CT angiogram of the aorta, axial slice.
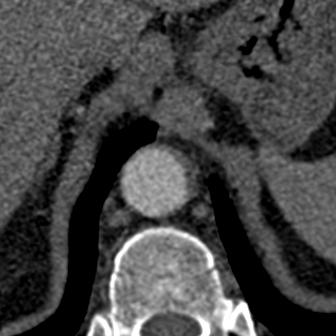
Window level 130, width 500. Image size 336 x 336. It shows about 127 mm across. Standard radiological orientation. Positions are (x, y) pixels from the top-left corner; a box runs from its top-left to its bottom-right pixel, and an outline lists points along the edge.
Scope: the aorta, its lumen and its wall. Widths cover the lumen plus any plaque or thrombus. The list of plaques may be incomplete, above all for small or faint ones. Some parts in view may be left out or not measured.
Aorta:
Aorta (121, 143)-(197, 218): mild dilatation, measuring 29 by 29 mm. Lumen: outline (146, 149) (153, 153) (155, 150) (166, 150) (184, 169) (186, 200) (165, 214) (143, 215) (123, 195) (121, 179) (125, 166) (138, 151). Non-calcified wall material: outline (162, 143) (177, 146) (195, 166) (197, 187) (190, 201) (186, 197) (185, 169) (173, 154) (161, 148), along the left anterior wall.
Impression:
Mild dilatation of the aorta. Atherosclerosis, with non-calcified plaque or thrombus.